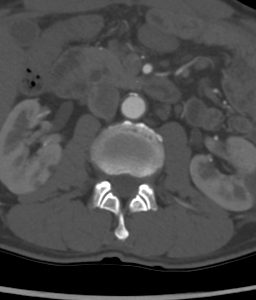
Transverse CT angiogram image through the abdomen.
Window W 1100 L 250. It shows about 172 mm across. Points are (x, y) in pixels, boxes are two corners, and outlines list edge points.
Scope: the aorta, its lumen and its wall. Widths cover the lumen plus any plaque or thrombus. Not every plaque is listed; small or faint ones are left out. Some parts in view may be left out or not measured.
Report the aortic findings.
Abdominal aorta (122, 94)-(144, 117): single lumen, without aneurysm or stenosis, diameter about 16 mm. Patent lumen: about 390 HU.